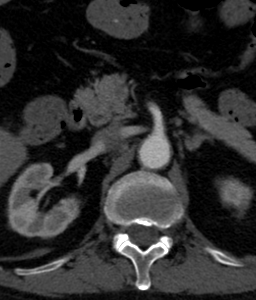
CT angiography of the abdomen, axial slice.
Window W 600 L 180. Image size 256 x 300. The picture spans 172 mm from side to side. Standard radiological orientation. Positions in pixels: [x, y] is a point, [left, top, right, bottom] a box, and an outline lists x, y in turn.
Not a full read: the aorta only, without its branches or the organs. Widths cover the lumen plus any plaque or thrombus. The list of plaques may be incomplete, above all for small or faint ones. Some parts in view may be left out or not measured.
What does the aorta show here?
Abdominal aorta [140, 134, 168, 167]: not aneurysmal, dissected or narrowed, measuring 23 by 19 mm.